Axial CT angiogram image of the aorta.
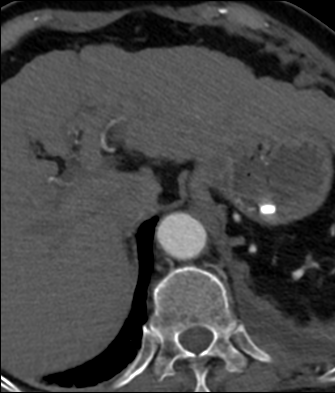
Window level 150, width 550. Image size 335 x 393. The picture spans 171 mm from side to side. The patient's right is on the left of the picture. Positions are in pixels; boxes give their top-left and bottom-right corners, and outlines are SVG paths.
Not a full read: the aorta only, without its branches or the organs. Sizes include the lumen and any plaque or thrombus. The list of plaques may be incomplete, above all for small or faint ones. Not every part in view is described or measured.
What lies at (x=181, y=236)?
Lumen of the aorta.
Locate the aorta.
x1=156 y1=212 x2=205 y2=261.
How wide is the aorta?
About 25 mm across.
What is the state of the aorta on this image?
Single lumen, without aneurysm or stenosis.
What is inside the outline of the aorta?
Lumen: near 240 HU.